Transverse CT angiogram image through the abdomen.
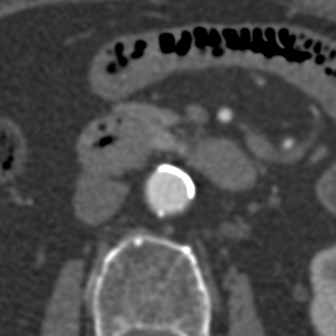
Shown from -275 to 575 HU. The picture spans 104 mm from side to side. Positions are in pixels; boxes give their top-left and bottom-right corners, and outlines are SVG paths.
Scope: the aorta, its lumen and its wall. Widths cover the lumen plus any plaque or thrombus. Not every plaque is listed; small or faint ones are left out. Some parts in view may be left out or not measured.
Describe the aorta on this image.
Abdominal aorta x1=148 y1=164 x2=194 y2=213: no aneurysm, dissection or stenosis, measuring 16 by 14 mm. Patent lumen: outline M152 175L174 177L181 184L187 201L181 211L165 213L157 204H150L148 179Z. Wall calcification: (x=190, y=186), on the left anterior side.